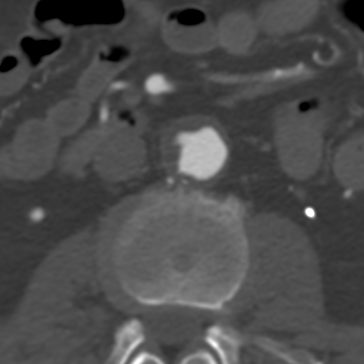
CT angiogram of the abdomen, axial slice.
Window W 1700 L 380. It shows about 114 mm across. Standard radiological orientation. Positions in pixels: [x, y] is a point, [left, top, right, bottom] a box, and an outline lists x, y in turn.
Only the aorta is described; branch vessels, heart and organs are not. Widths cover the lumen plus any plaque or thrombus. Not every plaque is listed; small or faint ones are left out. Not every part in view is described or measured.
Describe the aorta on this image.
Abdominal aorta [163, 119, 226, 186]: single lumen, without aneurysm or stenosis, diameter about 21 mm. Contrast-filled lumen: outline [199, 128, 213, 128, 226, 145, 222, 167, 204, 180, 178, 171, 182, 147, 176, 137], near 770 HU. Non-calcified plaque or thrombus: [171, 152], on the right side, about 40 HU.